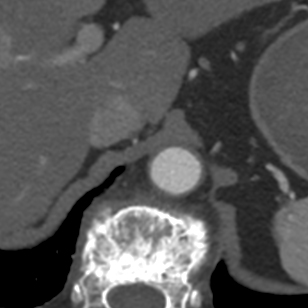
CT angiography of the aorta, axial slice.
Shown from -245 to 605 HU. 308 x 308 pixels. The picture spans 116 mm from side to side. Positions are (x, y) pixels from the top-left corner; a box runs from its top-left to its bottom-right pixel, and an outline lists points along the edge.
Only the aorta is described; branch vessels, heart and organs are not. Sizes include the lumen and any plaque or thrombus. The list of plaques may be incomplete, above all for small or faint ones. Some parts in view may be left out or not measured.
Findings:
Aorta (150, 148)-(200, 195): single lumen, without aneurysm or stenosis, about 19 mm across.
Impression:
No aneurysm, dissection or stenosis here.